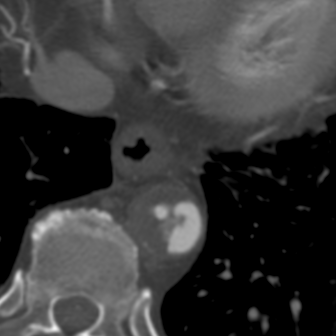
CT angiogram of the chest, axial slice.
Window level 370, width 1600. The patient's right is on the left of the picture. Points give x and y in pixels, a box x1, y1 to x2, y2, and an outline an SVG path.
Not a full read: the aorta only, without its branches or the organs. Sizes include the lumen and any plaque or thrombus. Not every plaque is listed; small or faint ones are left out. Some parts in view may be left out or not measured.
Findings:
Descending aorta x1=133 y1=188 x2=199 y2=253: non-enhancing thickening of the wall that narrows the lumen. Lumen: outline M181 203L192 204L197 209L199 235L189 249L169 251L173 229L184 223V216L175 214V206Z, on the left posterior side, taking 30% of the vessel's area, near 620 HU. Wall thickening: outline M159 188L180 190L191 199L190 203L182 201L174 206V214L182 217L183 223L172 229L166 253L148 249L133 227L138 202L148 192Z, along the right wall, near 50 HU.
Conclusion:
Non-enhancing wall thickening of the descending aorta.